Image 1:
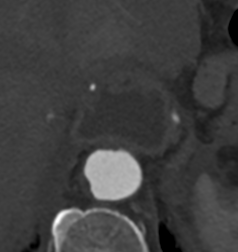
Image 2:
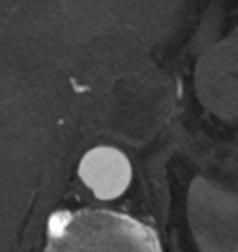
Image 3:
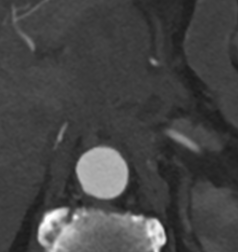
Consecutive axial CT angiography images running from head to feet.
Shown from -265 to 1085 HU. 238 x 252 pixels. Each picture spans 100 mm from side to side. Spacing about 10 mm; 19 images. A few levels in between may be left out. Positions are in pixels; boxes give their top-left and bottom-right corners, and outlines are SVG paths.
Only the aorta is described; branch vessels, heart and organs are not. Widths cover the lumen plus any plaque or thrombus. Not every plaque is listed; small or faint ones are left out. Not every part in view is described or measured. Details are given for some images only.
Image 2. Aorta outline M96 146H112L130 162V183L125 193L111 202L91 199L78 183L80 160Z: no aneurysm, dissection or stenosis, about 24 mm across. Non-calcified plaque or thrombus: (x=89, y=193), on the right posterior side.
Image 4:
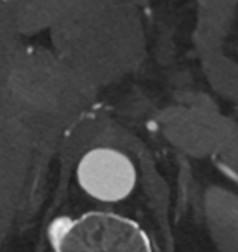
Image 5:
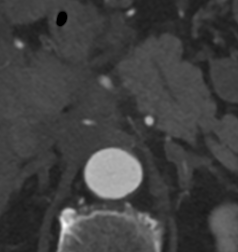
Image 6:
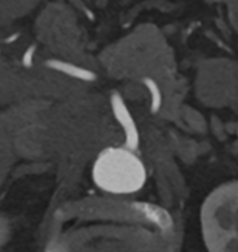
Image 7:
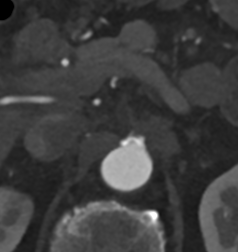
Image 6. Aorta outline M128 140L138 143V158L144 167L143 184L131 193L105 191L93 178L96 156L105 148H119Z: no aneurysm, dissection or stenosis, diameter about 22 mm.
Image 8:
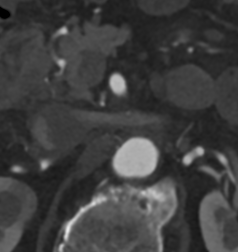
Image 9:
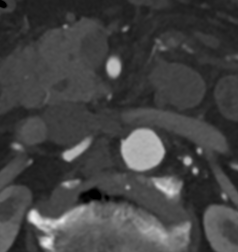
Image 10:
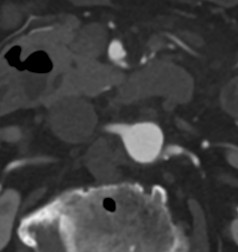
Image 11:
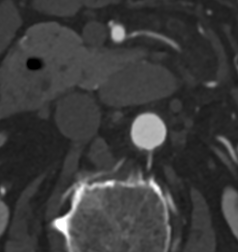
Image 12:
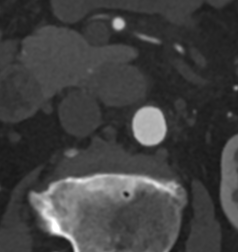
Image 10. Abdominal aorta outline M137 122H152L157 125L166 146L163 156H158L151 162H139L128 153L121 140V127Z: no aneurysm, dissection or stenosis, measuring 20 by 17 mm.
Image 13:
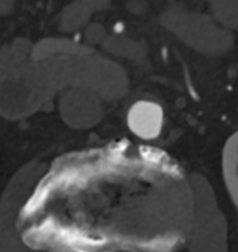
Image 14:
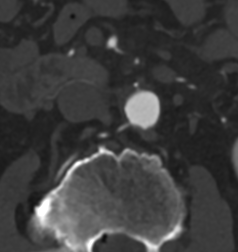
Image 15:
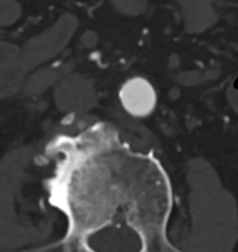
Image 14. Abdominal aorta outline M133 85L146 87L158 98L157 121L152 126H136L121 111V99Z: single lumen, without aneurysm or stenosis, measuring 19 by 16 mm.
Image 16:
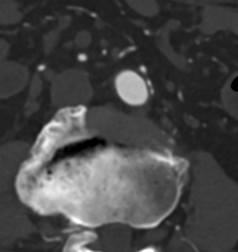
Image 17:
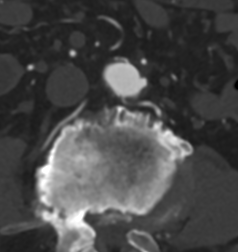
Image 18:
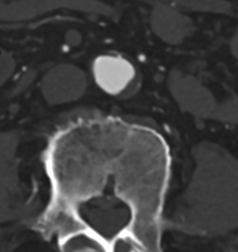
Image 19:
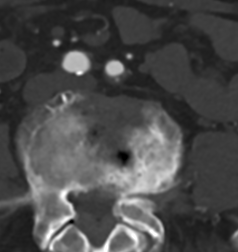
Image 16. Abdominal aorta outline M121 71H134L142 79L152 82V91L141 105L125 102L116 92L115 78Z: not aneurysmal, dissected or narrowed, measuring 17 by 14 mm.
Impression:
No aneurysm, dissection or stenosis on these images. Atherosclerosis, with calcified plaque and non-calcified plaque or thrombus.